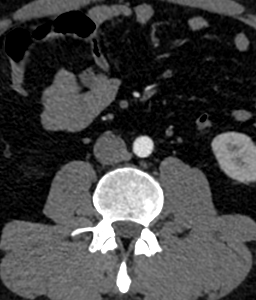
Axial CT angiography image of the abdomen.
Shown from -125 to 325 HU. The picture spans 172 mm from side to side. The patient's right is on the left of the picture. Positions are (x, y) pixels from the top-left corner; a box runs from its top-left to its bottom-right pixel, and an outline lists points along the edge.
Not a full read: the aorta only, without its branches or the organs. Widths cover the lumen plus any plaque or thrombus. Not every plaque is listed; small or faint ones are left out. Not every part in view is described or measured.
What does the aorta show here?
Abdominal aorta outline (141, 137) (147, 137) (152, 143) (150, 151) (145, 156) (140, 156) (134, 151) (134, 143): normal, measuring 14 by 12 mm.